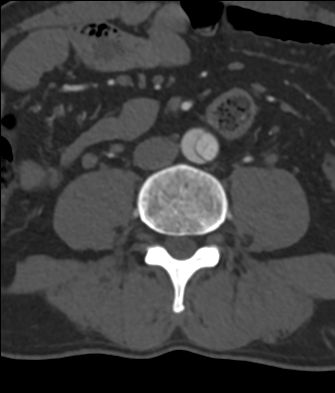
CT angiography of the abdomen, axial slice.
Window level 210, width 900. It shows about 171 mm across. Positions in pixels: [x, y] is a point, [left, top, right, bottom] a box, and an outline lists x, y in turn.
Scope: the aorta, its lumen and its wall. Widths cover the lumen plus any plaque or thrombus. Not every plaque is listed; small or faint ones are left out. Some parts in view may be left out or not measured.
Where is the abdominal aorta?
[182, 130, 216, 161].
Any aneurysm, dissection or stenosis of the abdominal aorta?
Dissected, with a true and a false lumen.
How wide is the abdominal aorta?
About 18 mm across.
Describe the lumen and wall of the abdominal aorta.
True lumen: outline [201, 132, 211, 135, 216, 141, 216, 152, 211, 159, 205, 159, 195, 148, 195, 138], on the left side. False lumen: outline [191, 130, 199, 131, 194, 138, 193, 148, 199, 161, 190, 160, 182, 149, 182, 140], on the right side, about 280 HU.